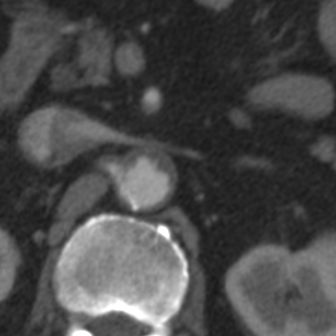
Transverse CT angiography image through the aorta.
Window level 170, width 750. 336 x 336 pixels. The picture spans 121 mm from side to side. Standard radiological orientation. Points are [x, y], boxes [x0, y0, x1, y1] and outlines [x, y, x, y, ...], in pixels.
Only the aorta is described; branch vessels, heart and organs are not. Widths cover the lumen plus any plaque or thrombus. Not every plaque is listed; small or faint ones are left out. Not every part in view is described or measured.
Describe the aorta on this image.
Aorta: outline [139, 150, 161, 152, 173, 164, 175, 186, 161, 203, 134, 209, 120, 195, 114, 170]
- finding: single lumen, without aneurysm or stenosis
- size: 22 x 21 mm
- lumen: [148, 183]
- non-calcified wall material: outline [139, 150, 161, 152, 173, 164, 173, 188, 168, 184, 168, 174, 159, 170, 157, 163, 145, 155, 127, 169, 122, 167, 124, 161], on the left anterior side